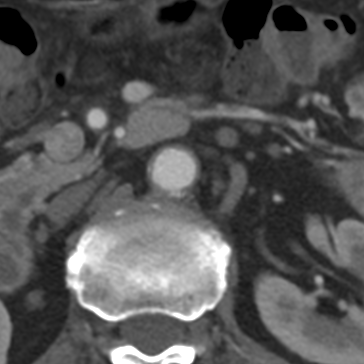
CT angiography of the abdomen, axial slice.
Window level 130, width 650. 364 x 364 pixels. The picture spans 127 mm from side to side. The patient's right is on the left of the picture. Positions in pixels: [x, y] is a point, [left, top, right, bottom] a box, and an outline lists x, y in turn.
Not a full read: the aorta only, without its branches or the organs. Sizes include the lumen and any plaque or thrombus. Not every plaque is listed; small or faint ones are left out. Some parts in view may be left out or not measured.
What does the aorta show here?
Abdominal aorta [154, 151, 193, 192]: not aneurysmal, dissected or narrowed, measuring 15 by 14 mm. Lumen: near 260 HU.